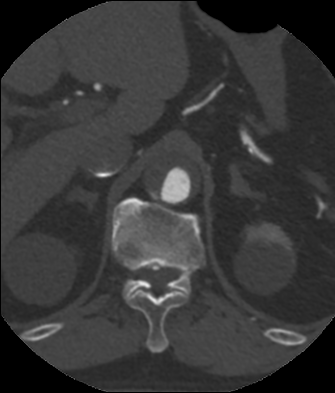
CT angiography of the aorta, axial slice.
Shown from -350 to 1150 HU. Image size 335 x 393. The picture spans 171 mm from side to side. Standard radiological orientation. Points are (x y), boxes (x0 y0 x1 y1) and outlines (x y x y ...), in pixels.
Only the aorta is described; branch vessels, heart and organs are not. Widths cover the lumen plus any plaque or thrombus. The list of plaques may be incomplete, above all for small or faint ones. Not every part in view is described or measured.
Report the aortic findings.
Aorta (145 151 201 206): dissection, with two lumens, about 29 mm across. True lumen: (176 186), on the posterior side, about 710 HU. False lumen: (159 168), around most of the circumference, near 40 HU.